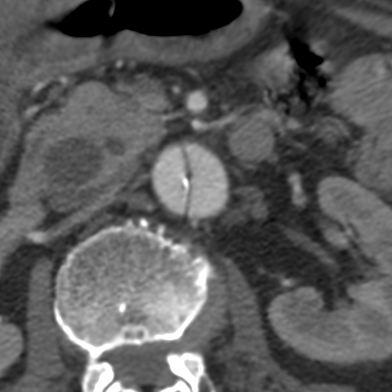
Axial CT angiography image of the abdomen.
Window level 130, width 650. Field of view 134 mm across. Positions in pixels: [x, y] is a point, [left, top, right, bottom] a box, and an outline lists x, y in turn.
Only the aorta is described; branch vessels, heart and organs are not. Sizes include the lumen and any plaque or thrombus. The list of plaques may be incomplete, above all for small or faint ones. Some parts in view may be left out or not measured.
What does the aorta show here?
Abdominal aorta: [155, 146, 226, 213]
- finding: dissected, with a true and a false lumen
- size: measuring 26 by 22 mm
- true lumen: [168, 173], along the right wall
- false lumen: outline [188, 146, 205, 150, 224, 169, 226, 201, 213, 213, 192, 210, 196, 168, 186, 150], along the left wall, about 230 HU
- wall calcification: [185, 182]